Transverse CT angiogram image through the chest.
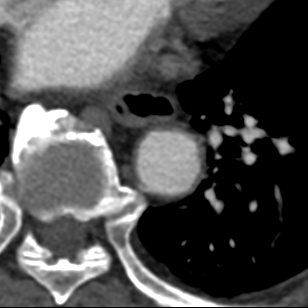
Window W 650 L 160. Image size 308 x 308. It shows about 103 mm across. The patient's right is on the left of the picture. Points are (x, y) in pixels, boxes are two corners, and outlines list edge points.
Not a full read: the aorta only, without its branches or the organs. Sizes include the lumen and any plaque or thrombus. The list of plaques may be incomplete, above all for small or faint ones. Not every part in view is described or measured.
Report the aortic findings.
Descending aorta (138, 130)-(205, 193): no aneurysm, dissection or stenosis, 24 x 21 mm. Non-calcified plaque or thrombus: (200, 154), on the left side.